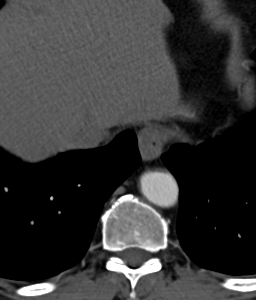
CT angiogram of the chest, axial slice.
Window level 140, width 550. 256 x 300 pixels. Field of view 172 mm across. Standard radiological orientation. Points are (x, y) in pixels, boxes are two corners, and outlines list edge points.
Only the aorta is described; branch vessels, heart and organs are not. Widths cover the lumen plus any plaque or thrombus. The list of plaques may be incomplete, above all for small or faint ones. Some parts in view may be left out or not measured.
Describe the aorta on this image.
Descending aorta: (141, 169)-(177, 205)
- finding: not aneurysmal, dissected or narrowed
- size: about 22 mm wide, cut at a slant